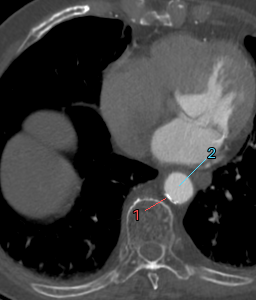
CT angiography of the chest, axial slice.
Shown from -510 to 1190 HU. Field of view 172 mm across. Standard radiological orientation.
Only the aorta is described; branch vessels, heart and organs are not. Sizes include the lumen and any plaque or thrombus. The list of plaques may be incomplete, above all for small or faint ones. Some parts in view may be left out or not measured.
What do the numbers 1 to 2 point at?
1. Calcified plaque in the descending aorta.
2. Lumen of the descending aorta.
No aneurysm, dissection or stenosis here. Calcified plaque.